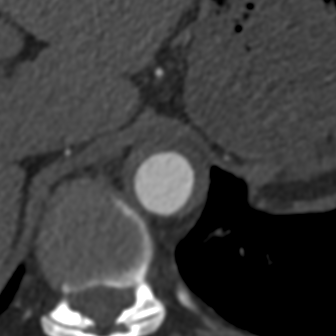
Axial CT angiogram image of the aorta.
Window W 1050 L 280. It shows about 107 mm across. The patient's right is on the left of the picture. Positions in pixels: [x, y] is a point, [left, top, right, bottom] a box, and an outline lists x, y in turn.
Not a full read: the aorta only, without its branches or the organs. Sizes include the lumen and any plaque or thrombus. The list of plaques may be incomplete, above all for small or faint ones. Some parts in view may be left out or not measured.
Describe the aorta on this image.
Aorta [123, 132, 209, 217]: non-enhancing wall thickening beside the lumen, about 27 mm across. Lumen: [164, 182], 50% of the cross-section. Wall thickening: [164, 143], on the anterior side, near 50 HU.